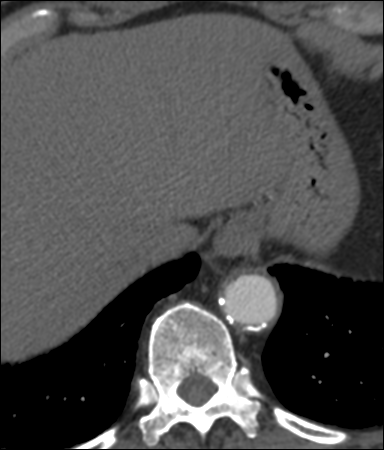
Transverse CT angiography image through the aorta.
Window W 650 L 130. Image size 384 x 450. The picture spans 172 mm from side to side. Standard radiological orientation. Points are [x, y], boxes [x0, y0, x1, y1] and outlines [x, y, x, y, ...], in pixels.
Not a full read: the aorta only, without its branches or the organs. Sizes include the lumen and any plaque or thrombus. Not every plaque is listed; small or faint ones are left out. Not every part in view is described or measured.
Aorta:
Aorta [222, 276, 275, 329]: single lumen, without aneurysm or stenosis, 25 x 24 mm. Patent lumen: about 240 HU. Wall calcification: [222, 301], along the right wall; [229, 318], on the right posterior side; [263, 325], on the posterior side.
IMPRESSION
No aneurysm, dissection or stenosis here. Calcified plaque.